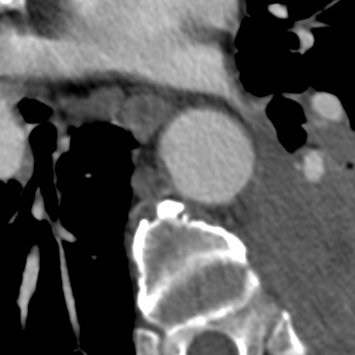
Transverse CT angiogram image through the chest.
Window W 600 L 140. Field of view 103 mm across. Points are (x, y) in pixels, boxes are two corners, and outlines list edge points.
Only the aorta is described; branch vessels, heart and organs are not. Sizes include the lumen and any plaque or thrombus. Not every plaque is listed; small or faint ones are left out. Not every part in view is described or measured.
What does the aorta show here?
Descending thoracic aorta: (156, 110)-(251, 201)
- finding: not aneurysmal, dissected or narrowed
- size: about 27 mm across
- non-calcified wall material: outline (158, 145) (162, 146) (162, 157) (180, 196) (172, 194) (156, 171), along the right wall, about 60 HU